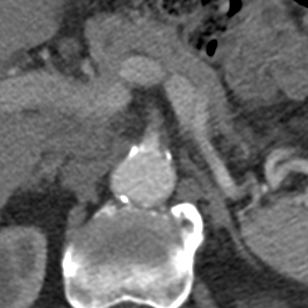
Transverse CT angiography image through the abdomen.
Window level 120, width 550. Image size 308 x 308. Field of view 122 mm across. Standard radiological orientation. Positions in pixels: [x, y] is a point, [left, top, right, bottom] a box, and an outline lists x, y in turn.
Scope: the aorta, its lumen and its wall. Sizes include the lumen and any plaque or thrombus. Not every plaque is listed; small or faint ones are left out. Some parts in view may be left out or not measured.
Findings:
Abdominal aorta [111, 141, 173, 208]: mild dilatation, 27 x 24 mm. Lumen: outline [142, 141, 155, 145, 162, 155, 164, 162, 161, 166, 169, 165, 173, 171, 173, 187, 166, 196, 154, 203, 137, 202, 125, 193, 117, 193, 111, 186, 112, 174, 119, 164, 127, 156, 131, 160, 141, 156, 138, 147], about 220 HU. Calcified plaque: [124, 199], on the right posterior side; [134, 150], on the anterior side; [168, 156], along the left anterior wall.
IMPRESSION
Mild dilatation of the abdominal aorta. Atherosclerosis, with aortic wall calcification.